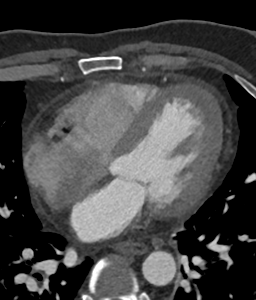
Transverse CT angiography image through the chest.
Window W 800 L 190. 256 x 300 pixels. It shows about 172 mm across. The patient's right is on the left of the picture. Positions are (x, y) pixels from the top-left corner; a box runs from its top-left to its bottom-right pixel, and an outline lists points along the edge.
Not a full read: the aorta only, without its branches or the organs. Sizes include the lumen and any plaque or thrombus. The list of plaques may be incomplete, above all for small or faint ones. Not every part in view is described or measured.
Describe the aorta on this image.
[{"segment": "descending thoracic aorta", "location": "outline (154, 251) (169, 253) (176, 265) (174, 276) (164, 285) (156, 285) (149, 282) (143, 274) (142, 264)", "finding": "single lumen, without aneurysm or stenosis", "size": "about 23 mm across"}]